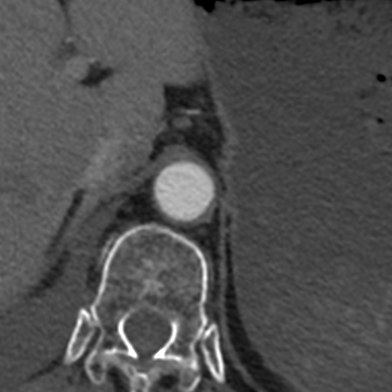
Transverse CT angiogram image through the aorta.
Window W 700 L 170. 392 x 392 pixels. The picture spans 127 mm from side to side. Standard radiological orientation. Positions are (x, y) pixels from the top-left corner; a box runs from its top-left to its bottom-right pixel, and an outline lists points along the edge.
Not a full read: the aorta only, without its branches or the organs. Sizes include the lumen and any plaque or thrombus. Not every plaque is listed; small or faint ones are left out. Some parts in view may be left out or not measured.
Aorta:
Aorta (155, 161)-(214, 220): no aneurysm, dissection or stenosis, diameter about 19 mm.
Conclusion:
No aneurysm, dissection or stenosis here.